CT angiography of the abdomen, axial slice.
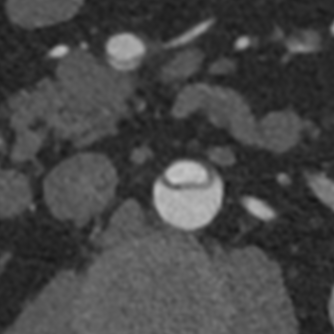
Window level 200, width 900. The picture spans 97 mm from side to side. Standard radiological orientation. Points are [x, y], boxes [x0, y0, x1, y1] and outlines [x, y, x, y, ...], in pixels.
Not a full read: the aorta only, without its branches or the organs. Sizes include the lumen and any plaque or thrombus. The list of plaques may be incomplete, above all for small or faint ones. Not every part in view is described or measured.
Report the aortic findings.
Abdominal aorta: [154, 162, 220, 227]
- finding: dissected, with a true and a false lumen
- size: diameter about 19 mm
- true lumen: outline [177, 162, 199, 164, 206, 171, 206, 181, 173, 184, 165, 172], on the anterior side
- false lumen: [190, 208], on the posterior side, about 360 HU